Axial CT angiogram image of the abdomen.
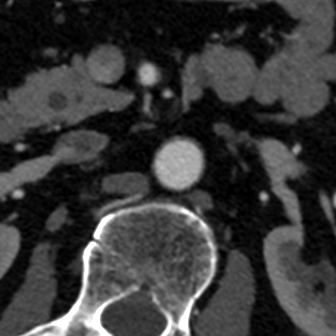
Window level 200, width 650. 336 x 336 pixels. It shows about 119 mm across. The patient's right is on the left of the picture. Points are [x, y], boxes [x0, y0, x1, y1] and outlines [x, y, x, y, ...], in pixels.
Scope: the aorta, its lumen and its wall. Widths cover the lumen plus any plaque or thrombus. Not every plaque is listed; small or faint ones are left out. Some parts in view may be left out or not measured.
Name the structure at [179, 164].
Contrast-filled lumen of the abdominal aorta.
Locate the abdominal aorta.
Outline [173, 141, 189, 141, 202, 154, 198, 177, 182, 189, 169, 187, 156, 173, 158, 152].
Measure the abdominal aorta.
Diameter about 17 mm.
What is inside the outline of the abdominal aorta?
Contrast-filled lumen: about 310 HU.
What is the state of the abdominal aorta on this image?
Not aneurysmal, dissected or narrowed.